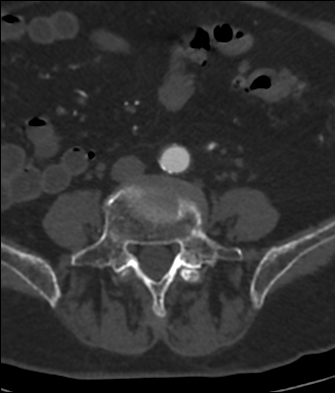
CT angiogram of the abdomen, axial slice.
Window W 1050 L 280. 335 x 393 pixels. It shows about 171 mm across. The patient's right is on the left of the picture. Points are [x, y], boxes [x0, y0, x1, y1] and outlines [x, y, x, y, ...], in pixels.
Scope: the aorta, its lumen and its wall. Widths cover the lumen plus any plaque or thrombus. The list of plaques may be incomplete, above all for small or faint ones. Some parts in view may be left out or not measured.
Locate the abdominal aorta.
[160, 144, 188, 173].
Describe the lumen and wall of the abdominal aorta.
Patent lumen: outline [175, 147, 182, 148, 188, 155, 188, 162, 179, 171, 168, 168, 162, 158, 168, 149]. Non-calcified wall material: [164, 148], on the right anterior side.
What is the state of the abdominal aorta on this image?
No aneurysm, dissection or stenosis.
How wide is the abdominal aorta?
Diameter about 15 mm.